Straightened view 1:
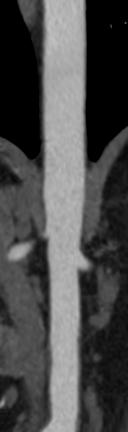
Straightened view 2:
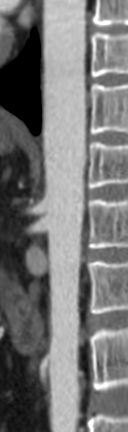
Straightened (curved planar) CT angiogram reformats of the aorta in two planes at right angles.
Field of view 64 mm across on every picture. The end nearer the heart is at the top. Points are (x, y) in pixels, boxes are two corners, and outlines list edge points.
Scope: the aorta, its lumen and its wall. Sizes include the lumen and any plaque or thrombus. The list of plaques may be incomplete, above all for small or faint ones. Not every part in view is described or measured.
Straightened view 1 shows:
Aorta from the descending thoracic part to the abdominal part outline (45, 0) (83, 2) (83, 196) (77, 244) (83, 264) (76, 269) (78, 323) (74, 431) (44, 431) (53, 413) (52, 276) (44, 193) (47, 141): normal, up to about 20 mm wide on this picture.
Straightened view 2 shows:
Aorta from the descending thoracic part to the abdominal part outline (45, 0) (84, 0) (85, 159) (81, 177) (83, 195) (76, 290) (75, 375) (78, 391) (74, 431) (54, 431) (52, 423) (50, 237) (49, 231) (39, 226) (47, 214) (40, 204) (48, 188) (44, 136): unremarkable, up to about 20 mm wide on this picture.
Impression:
Normal aorta here.